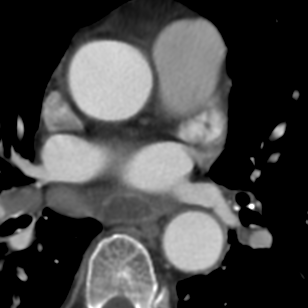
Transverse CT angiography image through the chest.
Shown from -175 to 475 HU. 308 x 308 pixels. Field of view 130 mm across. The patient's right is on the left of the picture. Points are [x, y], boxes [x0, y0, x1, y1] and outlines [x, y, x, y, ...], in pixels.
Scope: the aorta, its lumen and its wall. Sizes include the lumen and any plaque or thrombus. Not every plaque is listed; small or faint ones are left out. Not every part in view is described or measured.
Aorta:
Proximal ascending aorta [67, 40, 152, 120]: slightly wide (borderline), with no dissection or stenosis, 37 x 34 mm.
Descending thoracic aorta [162, 210, 223, 271]: no aneurysm, dissection or stenosis, 27 x 26 mm.
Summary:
Borderline calibre of the proximal ascending aorta.